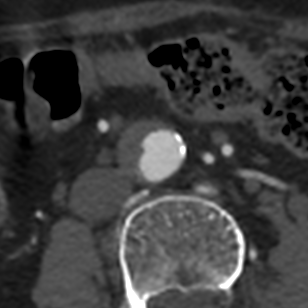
CT angiography of the abdomen, axial slice.
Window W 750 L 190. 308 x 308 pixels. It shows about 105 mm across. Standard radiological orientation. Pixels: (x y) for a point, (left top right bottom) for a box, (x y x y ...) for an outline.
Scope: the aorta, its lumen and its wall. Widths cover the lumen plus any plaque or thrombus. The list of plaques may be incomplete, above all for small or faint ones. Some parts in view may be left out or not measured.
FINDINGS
Abdominal aorta (125 123 181 181): dissection, 20 x 19 mm. True lumen: outline (159 131 174 134 178 143 178 166 159 181 148 181 141 171 141 157 145 153 143 141), on the left posterior side. False lumen: outline (145 123 164 123 166 129 151 132 142 141 144 153 133 170 125 159 125 143 127 137), along the right anterior wall, near 50 HU.
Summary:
Dissection of the abdominal aorta.